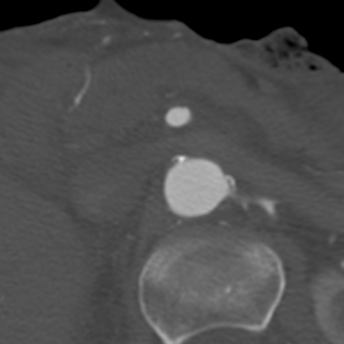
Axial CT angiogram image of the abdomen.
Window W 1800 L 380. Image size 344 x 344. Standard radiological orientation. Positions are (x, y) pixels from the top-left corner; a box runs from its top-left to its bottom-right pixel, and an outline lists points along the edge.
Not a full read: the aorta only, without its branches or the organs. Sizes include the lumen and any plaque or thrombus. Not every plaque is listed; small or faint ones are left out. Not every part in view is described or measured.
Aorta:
Abdominal aorta (164, 153)-(239, 218): not aneurysmal, dissected or narrowed. Contrast-filled lumen: near 670 HU. Wall calcification: (181, 159), on the right anterior side.
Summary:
No aneurysm, dissection or stenosis here. Aortic wall calcification.